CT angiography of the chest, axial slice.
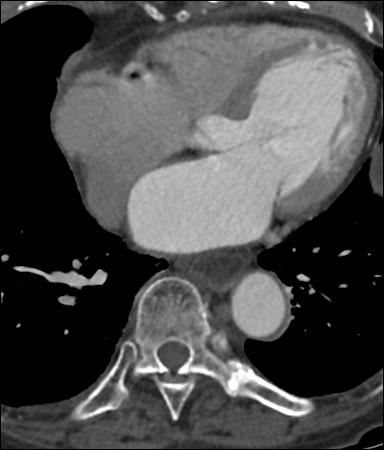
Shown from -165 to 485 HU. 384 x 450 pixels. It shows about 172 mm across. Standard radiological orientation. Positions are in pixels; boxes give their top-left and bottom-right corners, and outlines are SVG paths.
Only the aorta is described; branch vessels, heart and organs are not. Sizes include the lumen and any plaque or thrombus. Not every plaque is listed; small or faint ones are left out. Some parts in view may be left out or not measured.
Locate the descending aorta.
Outline M252 275H266L287 297L290 318L285 331L276 338H258L246 332L234 317L233 297L239 286Z.
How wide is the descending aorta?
Measuring 30 by 25 mm.
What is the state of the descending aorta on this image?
Single lumen, without aneurysm or stenosis.
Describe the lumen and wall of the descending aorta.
Lumen: near 260 HU. Non-calcified wall material: (x=283, y=325), along the left posterior wall, near 80 HU.